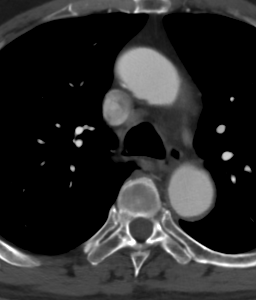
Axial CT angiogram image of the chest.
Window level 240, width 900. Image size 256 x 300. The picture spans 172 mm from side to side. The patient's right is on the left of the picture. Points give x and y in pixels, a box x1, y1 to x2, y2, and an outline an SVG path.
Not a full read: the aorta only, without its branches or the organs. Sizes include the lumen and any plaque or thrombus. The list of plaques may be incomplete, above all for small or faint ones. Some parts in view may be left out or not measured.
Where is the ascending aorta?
x1=117 y1=48 x2=178 y2=104.
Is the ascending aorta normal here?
Single lumen, without dissection or stenosis; this cut does not show the true width.
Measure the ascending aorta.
Short axis about 33 mm (oblique cut).
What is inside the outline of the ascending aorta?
Patent lumen: about 380 HU.
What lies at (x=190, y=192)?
Patent lumen of the descending thoracic aorta.
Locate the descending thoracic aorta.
x1=169 y1=166 x2=212 y2=215.
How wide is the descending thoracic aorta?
About 32 mm across.
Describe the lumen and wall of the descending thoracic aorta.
Patent lumen: near 340 HU.
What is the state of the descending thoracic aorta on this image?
Wider than usual; no dissection or stenosis.